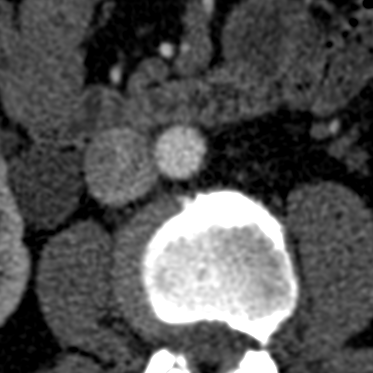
Axial CT angiogram image of the abdomen.
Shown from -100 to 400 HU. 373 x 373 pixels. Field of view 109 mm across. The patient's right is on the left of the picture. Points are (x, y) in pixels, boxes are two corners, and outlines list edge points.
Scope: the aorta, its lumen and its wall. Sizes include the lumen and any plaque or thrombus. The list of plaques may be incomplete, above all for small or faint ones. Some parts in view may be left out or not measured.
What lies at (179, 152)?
Contrast-filled lumen of the abdominal aorta.
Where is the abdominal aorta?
Outline (170, 129) (192, 129) (203, 140) (201, 162) (187, 176) (170, 176) (156, 164) (158, 138).
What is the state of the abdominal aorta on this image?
Not aneurysmal, dissected or narrowed.
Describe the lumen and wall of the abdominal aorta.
Contrast-filled lumen: about 230 HU.
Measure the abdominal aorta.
About 14 mm across.